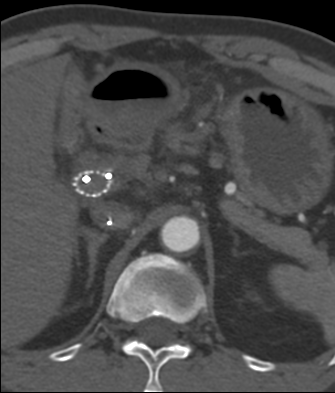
Transverse CT angiography image through the abdomen.
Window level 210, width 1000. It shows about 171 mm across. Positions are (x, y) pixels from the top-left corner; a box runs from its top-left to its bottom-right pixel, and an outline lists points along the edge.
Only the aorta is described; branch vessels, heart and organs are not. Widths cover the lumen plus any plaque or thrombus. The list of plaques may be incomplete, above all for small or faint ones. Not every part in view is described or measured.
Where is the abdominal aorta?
Outline (174, 216) (190, 217) (199, 226) (198, 243) (187, 251) (171, 251) (162, 242) (162, 226).
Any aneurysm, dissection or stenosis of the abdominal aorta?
No aneurysm, dissection or stenosis.
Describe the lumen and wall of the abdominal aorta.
Contrast-filled lumen: about 410 HU.
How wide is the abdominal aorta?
About 20 mm across.